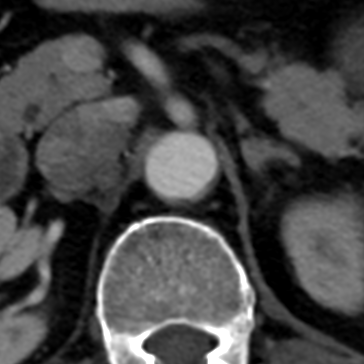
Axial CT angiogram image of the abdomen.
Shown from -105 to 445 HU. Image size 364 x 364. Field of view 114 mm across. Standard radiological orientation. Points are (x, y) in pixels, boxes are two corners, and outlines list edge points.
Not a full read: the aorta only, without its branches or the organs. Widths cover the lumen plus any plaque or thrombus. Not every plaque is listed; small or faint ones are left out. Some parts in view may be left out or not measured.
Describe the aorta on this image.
[{"segment": "abdominal aorta", "location": "(147, 133)-(215, 199)", "finding": "no aneurysm, dissection or stenosis", "size": "diameter about 21 mm"}]